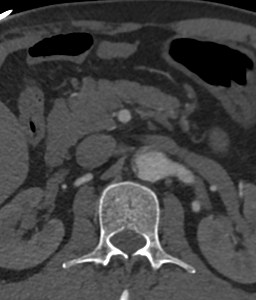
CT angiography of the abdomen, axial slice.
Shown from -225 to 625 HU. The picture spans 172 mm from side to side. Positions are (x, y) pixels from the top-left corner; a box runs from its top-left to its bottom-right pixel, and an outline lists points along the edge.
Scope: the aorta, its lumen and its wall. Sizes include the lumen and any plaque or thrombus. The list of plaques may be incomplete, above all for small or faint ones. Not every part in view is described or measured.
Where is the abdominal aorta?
(132, 146)-(167, 180).
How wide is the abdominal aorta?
About 24 mm across.
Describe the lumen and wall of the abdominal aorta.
True lumen: outline (149, 152) (161, 153) (167, 159) (165, 169) (161, 176) (155, 180) (148, 180) (138, 176) (139, 168) (136, 159) (138, 155), about 240 HU. Non-calcified wall material: (147, 149), on the right anterior side.
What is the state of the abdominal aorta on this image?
Dissected segment.